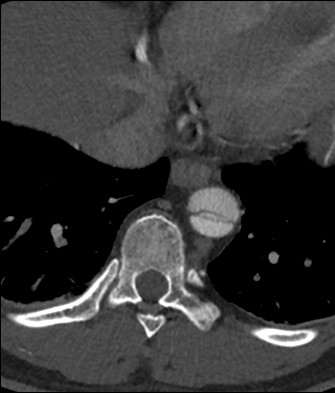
Axial CT angiogram image of the chest.
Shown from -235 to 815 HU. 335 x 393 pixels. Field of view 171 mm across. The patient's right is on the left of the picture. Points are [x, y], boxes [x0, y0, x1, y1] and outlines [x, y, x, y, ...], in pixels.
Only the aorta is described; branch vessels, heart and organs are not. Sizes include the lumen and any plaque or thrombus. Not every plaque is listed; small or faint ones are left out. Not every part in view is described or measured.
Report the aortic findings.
Descending aorta: outline [206, 187, 217, 187, 227, 191, 236, 202, 237, 218, 232, 228, 220, 236, 207, 236, 200, 233, 190, 222, 191, 195]
- finding: dissected, with a true and a false lumen
- size: measuring 26 by 25 mm
- true lumen: outline [191, 215, 217, 217, 232, 228, 220, 236, 207, 236, 193, 227, 190, 222], along the posterior wall, near 440 HU
- false lumen: outline [206, 187, 209, 189, 217, 187, 227, 191, 236, 202, 237, 218, 231, 225, 217, 216, 203, 214, 201, 209, 198, 211, 189, 209, 191, 195], along the anterior wall, about 370 HU